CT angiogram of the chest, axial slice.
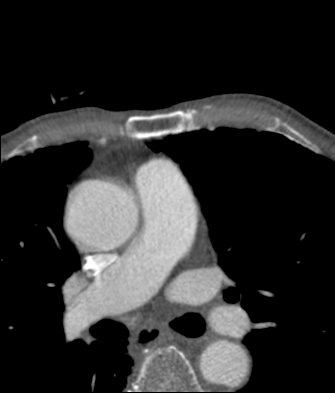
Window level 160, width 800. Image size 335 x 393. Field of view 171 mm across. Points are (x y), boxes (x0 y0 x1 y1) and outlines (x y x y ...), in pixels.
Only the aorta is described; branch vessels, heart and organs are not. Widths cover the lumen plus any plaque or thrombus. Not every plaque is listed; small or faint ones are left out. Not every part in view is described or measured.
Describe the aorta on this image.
Ascending aorta outline (85 181 109 182 129 189 137 197 138 216 134 231 123 243 107 251 86 251 67 230 69 194): slightly wide (borderline), with no dissection or stenosis, diameter about 37 mm.
Descending aorta outline (219 337 237 339 251 354 251 374 247 381 234 391 214 391 207 387 198 375 199 351 211 339): single lumen, without aneurysm or stenosis, partly outside the picture. Patent lumen: (223 363), about 320 HU. Non-calcified wall material: (222 387), on the posterior side.